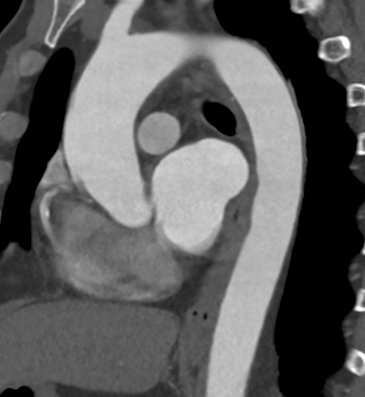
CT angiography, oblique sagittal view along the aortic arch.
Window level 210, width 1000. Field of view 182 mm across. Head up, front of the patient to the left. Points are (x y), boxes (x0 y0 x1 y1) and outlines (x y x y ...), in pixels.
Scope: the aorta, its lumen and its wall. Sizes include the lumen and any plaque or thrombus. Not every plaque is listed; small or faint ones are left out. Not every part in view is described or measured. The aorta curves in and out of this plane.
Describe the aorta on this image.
Aorta from the ascending part to the diaphragm: (62 26 301 396)
- finding: borderline in width in the ascending part, below aneurysm size; no dissection or stenosis
- size: up to about 35 mm wide on this picture